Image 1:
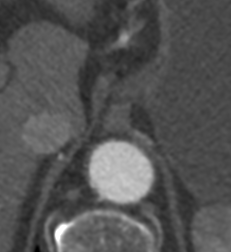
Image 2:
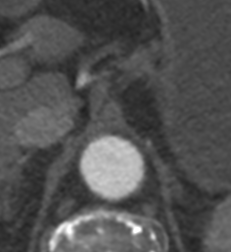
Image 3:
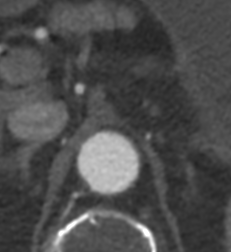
Consecutive axial CT angiography images running from head to feet.
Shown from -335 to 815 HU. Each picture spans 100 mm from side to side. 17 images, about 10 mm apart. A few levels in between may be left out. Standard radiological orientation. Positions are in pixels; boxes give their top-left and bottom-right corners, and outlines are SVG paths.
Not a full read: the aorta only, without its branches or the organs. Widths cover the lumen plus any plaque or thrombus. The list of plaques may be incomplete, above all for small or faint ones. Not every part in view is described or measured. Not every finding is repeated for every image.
Image 2. Aorta outline M101 137H118L127 141L140 154L141 179L131 191L119 198H104L94 191L81 171L84 151L92 141Z: wider than usual, about 27 mm across.
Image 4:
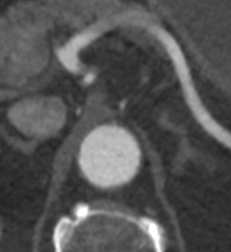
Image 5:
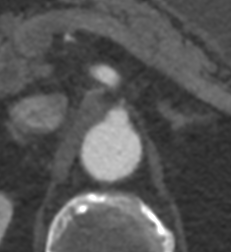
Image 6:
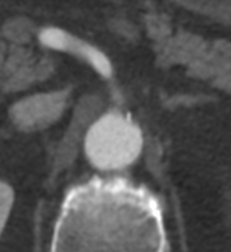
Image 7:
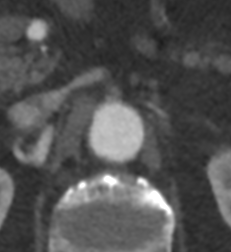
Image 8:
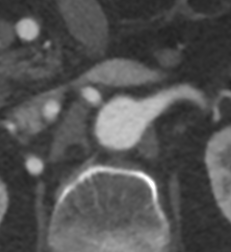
Image 4. Abdominal aorta outline M112 124H118L134 139L138 148V165L127 181L101 187L85 176L79 163V154L84 138L91 131Z: wider than usual, about 27 mm across.
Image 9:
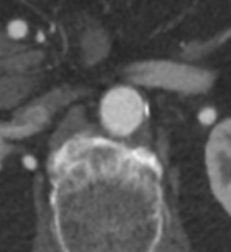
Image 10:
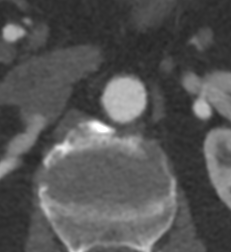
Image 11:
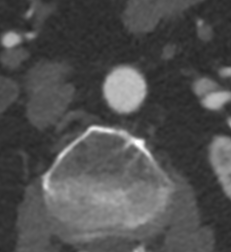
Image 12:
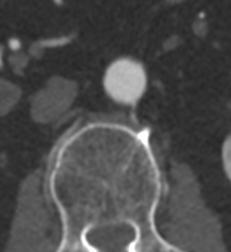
Image 12. Abdominal aorta outline M118 60H129L138 64L145 76L143 91L133 102L115 99L105 87L107 69Z: single lumen, without aneurysm or stenosis, diameter about 18 mm.
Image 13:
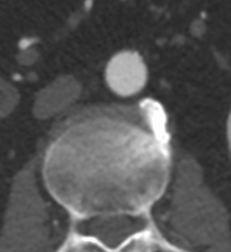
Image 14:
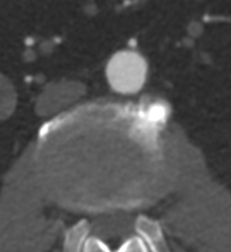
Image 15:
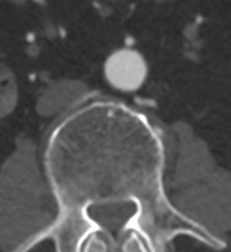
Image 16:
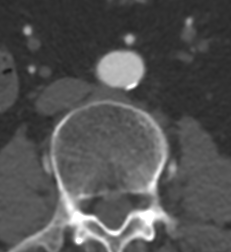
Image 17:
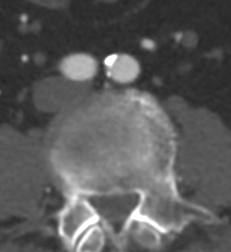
Image 17. Right iliac artery (x=88, y=65): no dissection or stenosis seen. Left iliac artery (x=121, y=67): no dissection or stenosis seen.
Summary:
Mild dilatation of the aorta, seen from images 2 to 5. No dissection or stenosis on these images. Atherosclerosis, with aortic wall calcification.